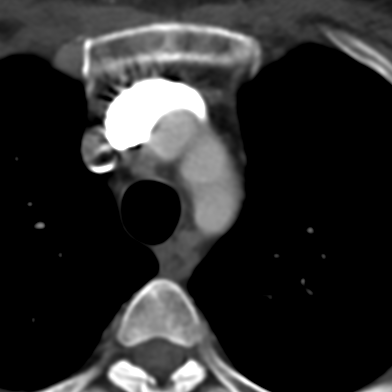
CT angiogram of the upper chest, axial slice.
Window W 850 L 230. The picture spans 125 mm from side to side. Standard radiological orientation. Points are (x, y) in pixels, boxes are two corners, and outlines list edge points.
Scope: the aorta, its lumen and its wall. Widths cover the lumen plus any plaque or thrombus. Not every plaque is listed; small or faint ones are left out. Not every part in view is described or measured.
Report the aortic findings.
Aortic arch outline (180, 109) (190, 109) (201, 118) (201, 127) (220, 143) (226, 156) (234, 207) (228, 221) (213, 232) (204, 232) (198, 226) (194, 190) (181, 173) (181, 160) (178, 157) (161, 159) (152, 152) (154, 124) (162, 116): single lumen, without aneurysm or stenosis, only partly in this plane.